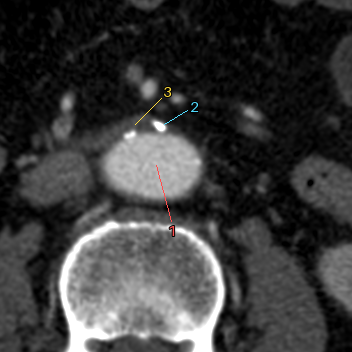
Axial CT angiography image of the abdomen.
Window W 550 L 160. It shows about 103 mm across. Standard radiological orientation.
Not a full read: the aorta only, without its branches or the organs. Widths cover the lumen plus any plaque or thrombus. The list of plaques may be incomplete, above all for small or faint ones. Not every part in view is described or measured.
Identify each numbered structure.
1. Lumen of the abdominal aorta.
2. Wall calcification in the abdominal aorta.
3. Non-calcified wall material in the abdominal aorta.
No aneurysm, dissection or stenosis here. Atherosclerosis, with calcified and non-calcified wall material.